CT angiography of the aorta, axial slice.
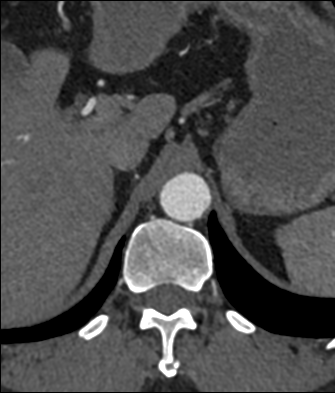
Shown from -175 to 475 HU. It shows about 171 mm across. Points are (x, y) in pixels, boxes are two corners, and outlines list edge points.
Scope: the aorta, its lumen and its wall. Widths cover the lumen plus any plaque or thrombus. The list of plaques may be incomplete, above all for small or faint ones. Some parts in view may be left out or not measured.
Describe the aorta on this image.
Aorta (161, 174)-(209, 219): normal, 25 x 23 mm.